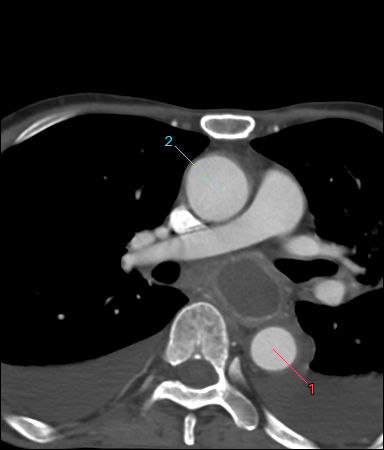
CT angiography of the chest, axial slice.
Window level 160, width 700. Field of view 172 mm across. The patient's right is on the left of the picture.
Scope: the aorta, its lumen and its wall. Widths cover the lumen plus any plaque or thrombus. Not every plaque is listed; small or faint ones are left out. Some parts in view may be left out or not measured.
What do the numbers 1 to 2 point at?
1. Patent lumen of the descending thoracic aorta.
2. Patent lumen of the ascending aorta.
No aneurysm, dissection or stenosis here.